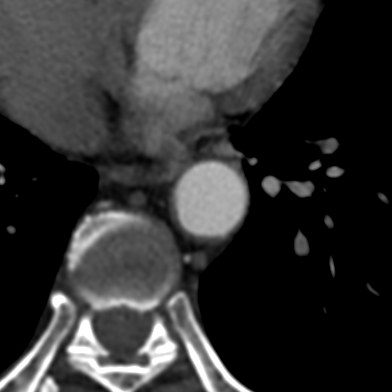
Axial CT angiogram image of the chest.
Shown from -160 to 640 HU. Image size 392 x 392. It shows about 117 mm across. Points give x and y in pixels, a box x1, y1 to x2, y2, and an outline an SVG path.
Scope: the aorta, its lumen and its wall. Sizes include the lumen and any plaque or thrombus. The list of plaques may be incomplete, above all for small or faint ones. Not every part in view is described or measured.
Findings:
Descending aorta x1=177 y1=163 x2=244 y2=234: no aneurysm, dissection or stenosis, diameter about 21 mm. Lumen: about 380 HU.
IMPRESSION
No aneurysm, dissection or stenosis here.